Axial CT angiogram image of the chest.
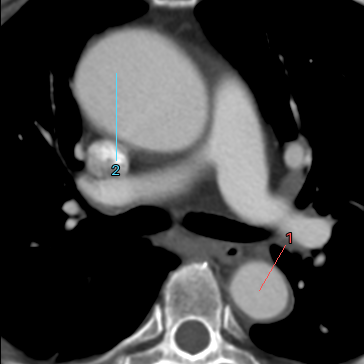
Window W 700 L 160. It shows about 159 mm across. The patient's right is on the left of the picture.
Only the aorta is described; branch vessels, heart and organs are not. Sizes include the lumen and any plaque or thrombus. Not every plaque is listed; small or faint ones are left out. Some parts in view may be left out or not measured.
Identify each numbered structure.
1. Contrast-filled lumen of the descending aorta.
2. Contrast-filled lumen of the ascending aorta.
Aneurysm of the ascending aorta. Non-calcified plaque or thrombus.